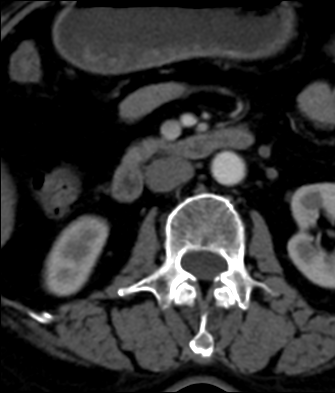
CT angiogram of the abdomen, axial slice.
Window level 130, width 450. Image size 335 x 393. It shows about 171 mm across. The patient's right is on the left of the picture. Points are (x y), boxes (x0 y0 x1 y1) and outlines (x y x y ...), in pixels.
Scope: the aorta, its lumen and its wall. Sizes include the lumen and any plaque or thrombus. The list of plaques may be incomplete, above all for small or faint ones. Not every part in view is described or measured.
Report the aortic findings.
Abdominal aorta (212 152 244 184): single lumen, without aneurysm or stenosis, diameter about 17 mm.